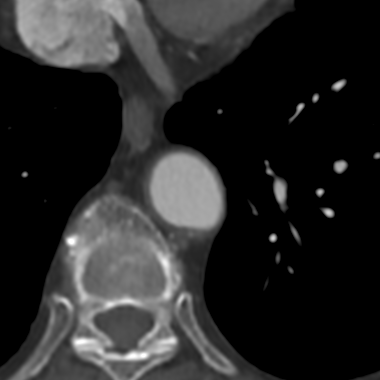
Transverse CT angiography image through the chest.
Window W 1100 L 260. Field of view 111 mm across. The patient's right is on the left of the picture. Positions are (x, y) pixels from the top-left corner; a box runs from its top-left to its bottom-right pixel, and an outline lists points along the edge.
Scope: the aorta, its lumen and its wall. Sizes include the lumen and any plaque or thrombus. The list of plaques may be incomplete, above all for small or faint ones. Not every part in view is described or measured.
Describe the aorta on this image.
Descending aorta: outline (173, 155) (194, 158) (215, 181) (219, 195) (217, 216) (198, 235) (174, 232) (154, 202) (156, 169)
- finding: not aneurysmal, dissected or narrowed
- size: about 19 mm wide, cut at a slant
- patent lumen: about 420 HU
- non-calcified plaque or thrombus: (181, 229), on the posterior side, near 60 HU